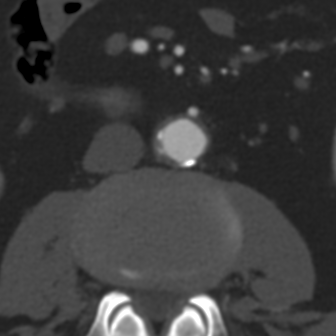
Transverse CT angiography image through the abdomen.
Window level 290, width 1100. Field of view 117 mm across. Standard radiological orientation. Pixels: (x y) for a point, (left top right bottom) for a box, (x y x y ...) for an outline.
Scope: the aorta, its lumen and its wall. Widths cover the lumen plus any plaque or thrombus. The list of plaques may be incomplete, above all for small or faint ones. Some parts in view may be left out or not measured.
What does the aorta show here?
[{"segment": "abdominal aorta", "location": "(152 113 209 167)", "finding": "no aneurysm, dissection or stenosis", "size": "21 x 19 mm", "contrast-filled lumen": "outline (180 118 189 120 201 130 205 146 197 155 172 158 166 154 167 147 160 138 162 130), about 440 HU", "non-calcified plaque or thrombus": "(167 161), on the right posterior side; (169 119), on the right anterior side; outline (186 113 200 118 209 128 209 134 205 135 187 119), on the left anterior side", "wall calcification": "(190 162), along the posterior wall"}]